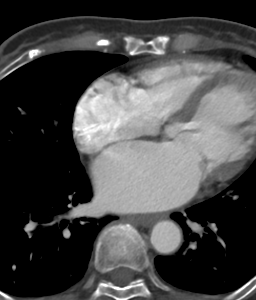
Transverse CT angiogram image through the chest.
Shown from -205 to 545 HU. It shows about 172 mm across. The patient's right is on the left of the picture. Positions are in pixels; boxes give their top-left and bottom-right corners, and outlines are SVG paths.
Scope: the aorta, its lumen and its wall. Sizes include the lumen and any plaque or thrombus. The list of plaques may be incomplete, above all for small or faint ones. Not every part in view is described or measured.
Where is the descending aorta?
x1=151 y1=222 x2=183 y2=254.
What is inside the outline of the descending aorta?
Lumen: outline M161 222H170L178 230L175 247L165 252L158 250L151 241L154 228Z, about 310 HU. Non-calcified wall material: outline M176 225L180 227L183 233L182 246L175 253L166 254V252L176 247L179 230L175 226Z, on the left side, near 100 HU.
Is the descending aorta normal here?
Not aneurysmal, dissected or narrowed.
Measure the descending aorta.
About 22 mm across.